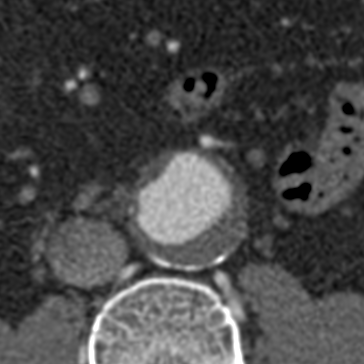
Transverse CT angiogram image through the abdomen.
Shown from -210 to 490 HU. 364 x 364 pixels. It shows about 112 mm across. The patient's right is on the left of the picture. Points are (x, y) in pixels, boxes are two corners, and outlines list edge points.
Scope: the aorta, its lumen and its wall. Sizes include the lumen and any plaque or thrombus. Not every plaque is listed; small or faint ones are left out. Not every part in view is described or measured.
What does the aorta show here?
[{"segment": "abdominal aorta", "location": "(129, 149)-(248, 268)", "finding": "aneurysmal dilatation", "size": "37 x 37 mm", "contrast-filled lumen": "outline (178, 153) (194, 153) (215, 168) (228, 184) (228, 205) (193, 238) (164, 244) (153, 240) (140, 227) (140, 192) (166, 172), about 280 HU", "non-calcified wall material": "(226, 231), near 40 HU", "wall calcification": "(220, 259), along the left posterior wall"}]